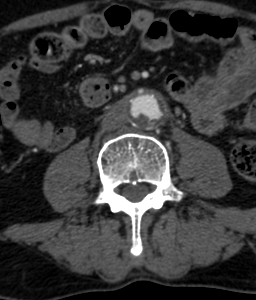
Axial CT angiogram image of the abdomen.
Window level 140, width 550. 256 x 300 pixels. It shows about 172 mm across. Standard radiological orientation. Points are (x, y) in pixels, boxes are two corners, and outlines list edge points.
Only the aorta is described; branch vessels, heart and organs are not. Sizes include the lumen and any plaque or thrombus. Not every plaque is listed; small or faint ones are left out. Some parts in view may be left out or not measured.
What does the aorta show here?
Abdominal aorta outline (135, 93) (154, 94) (161, 99) (165, 108) (165, 117) (161, 123) (151, 128) (141, 128) (134, 126) (130, 122) (127, 114) (127, 101) (129, 97): wall thickened by plaque or thrombus, with at most mild narrowing of the lumen, diameter about 26 mm. Lumen: (145, 105), 50% of the cross-section. Non-calcified wall material: outline (154, 95) (161, 99) (165, 108) (165, 117) (161, 123) (153, 127) (146, 126) (145, 128) (141, 128) (129, 118) (127, 114) (127, 104) (130, 104) (130, 114) (134, 118) (142, 114) (149, 120) (158, 119) (163, 114), on the posterior side.